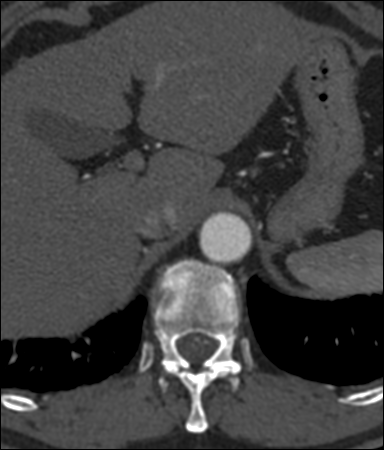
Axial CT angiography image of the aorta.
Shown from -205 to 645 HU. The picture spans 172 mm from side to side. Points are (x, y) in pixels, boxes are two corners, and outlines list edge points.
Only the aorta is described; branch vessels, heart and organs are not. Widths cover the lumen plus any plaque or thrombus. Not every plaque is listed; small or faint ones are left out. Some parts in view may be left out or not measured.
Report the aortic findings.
Aorta: (203, 215)-(248, 260)
- finding: no aneurysm, dissection or stenosis
- size: about 21 mm across
- contrast-filled lumen: about 360 HU